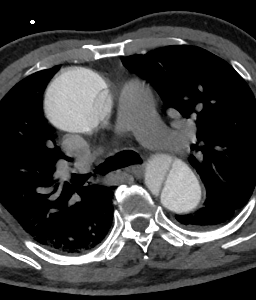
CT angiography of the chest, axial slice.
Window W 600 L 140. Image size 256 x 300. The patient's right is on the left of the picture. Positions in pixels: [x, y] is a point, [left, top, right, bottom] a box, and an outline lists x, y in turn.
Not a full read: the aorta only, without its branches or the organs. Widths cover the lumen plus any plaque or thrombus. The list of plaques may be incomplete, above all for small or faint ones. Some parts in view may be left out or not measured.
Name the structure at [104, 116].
True lumen of the ascending aorta.
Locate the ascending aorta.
[44, 66, 113, 134].
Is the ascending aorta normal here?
Dissection, with two lumens.
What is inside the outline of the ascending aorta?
True lumen: outline [110, 94, 113, 96, 109, 115, 104, 125, 102, 127, 99, 123, 97, 125, 97, 129, 95, 130, 93, 129, 95, 122, 103, 112, 102, 108, 107, 102, 106, 100], on the left posterior side. False lumen: [67, 101], near 290 HU.
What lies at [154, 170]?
True lumen of the descending aorta.
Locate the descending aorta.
[145, 154, 204, 213].
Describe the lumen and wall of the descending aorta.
True lumen: [154, 170], on the right anterior side, about 230 HU. False lumen: outline [175, 156, 189, 167, 198, 180, 200, 186, 201, 194, 199, 202, 195, 208, 188, 212, 177, 213, 169, 210, 160, 202, 159, 192, 161, 174], on the left posterior side, about 290 HU.
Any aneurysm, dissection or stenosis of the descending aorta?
Dissection.